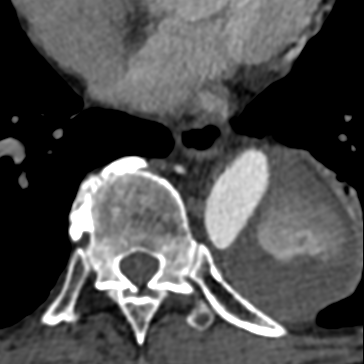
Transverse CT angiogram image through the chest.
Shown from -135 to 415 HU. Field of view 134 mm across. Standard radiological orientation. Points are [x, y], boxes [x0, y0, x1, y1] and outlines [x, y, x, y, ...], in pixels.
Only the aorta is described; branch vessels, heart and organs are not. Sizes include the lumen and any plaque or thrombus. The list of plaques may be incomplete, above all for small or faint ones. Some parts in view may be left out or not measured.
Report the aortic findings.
[{"segment": "descending thoracic aorta", "location": "[204, 150, 359, 318]", "finding": "aneurysm with dissection", "size": "64 x 52 mm", "true lumen": "outline [246, 150, 259, 150, 265, 154, 267, 188, 236, 238, 221, 249, 209, 238, 206, 229, 206, 201, 218, 176], along the right anterior wall, about 300 HU", "false lumen": "outline [266, 227, 280, 241, 279, 232, 283, 228, 291, 228, 293, 232, 310, 230, 314, 236, 320, 237, 318, 246, 324, 244, 325, 249, 312, 254, 306, 249, 303, 253, 279, 258, 260, 241, 260, 231], about 170 HU", "non-calcified plaque or thrombus": "[302, 280], about 50 HU"}]